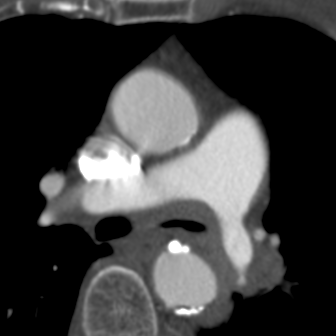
Transverse CT angiogram image through the chest.
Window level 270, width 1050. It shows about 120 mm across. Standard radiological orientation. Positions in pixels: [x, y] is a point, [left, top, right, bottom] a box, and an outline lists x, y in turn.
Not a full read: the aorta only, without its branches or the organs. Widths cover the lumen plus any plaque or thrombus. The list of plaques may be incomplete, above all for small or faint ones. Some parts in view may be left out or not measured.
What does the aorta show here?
Ascending aorta: [112, 70, 197, 151]
- finding: single lumen, without aneurysm or stenosis
- size: measuring 32 by 27 mm
- contrast-filled lumen: near 450 HU
Descending aorta: [155, 238, 216, 316]
- finding: no aneurysm, dissection or stenosis
- size: short axis about 20 mm (oblique cut)
- contrast-filled lumen: [185, 278], about 450 HU
- calcified plaque: [174, 246], along the anterior wall; [183, 311], on the posterior side